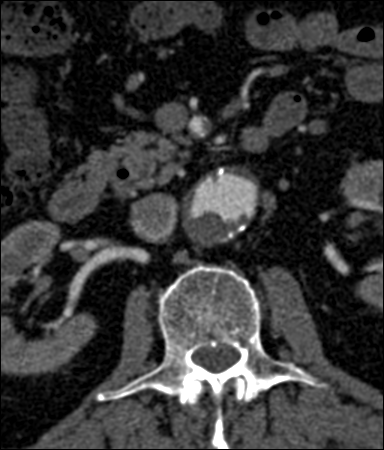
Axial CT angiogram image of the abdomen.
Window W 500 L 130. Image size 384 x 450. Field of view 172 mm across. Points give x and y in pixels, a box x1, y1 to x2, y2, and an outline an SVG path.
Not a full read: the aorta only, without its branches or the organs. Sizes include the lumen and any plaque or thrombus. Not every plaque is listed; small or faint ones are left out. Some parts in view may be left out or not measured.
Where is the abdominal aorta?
x1=182 y1=168 x2=260 y2=242.
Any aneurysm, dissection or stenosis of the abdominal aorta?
Aneurysm.
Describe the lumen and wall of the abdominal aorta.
Lumen: outline M222 174L240 177L255 186L251 215L243 212L236 219H223L218 212L204 209L200 215L193 216L192 206L200 184L208 178L215 183Z, on the left anterior side, about 200 HU. Non-calcified plaque or thrombus: (x=209, y=227), on the right posterior side; (x=238, y=172), on the left anterior side. Calcified plaque: (x=242, y=228), on the left posterior side.
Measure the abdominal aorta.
About 30 mm wide, cut at a slant.